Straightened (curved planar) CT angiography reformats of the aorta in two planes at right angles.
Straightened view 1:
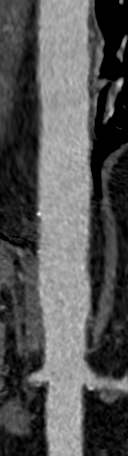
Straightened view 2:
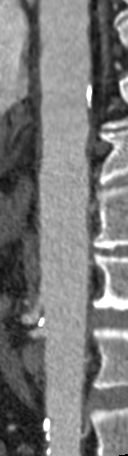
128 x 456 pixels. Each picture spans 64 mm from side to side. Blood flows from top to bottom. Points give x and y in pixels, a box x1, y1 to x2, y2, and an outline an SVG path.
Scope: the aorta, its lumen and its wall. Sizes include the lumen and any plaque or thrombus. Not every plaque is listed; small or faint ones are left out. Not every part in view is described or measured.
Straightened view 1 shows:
Aorta from the descending thoracic part to the abdominal part x1=35 y1=0 x2=90 y2=455: no aneurysm, dissection or stenosis, greatest width here about 25 mm.
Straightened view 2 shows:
Aorta from the descending thoracic part to the abdominal part x1=38 y1=0 x2=92 y2=455: single lumen, without aneurysm or stenosis, up to about 25 mm wide on this picture. Wall calcification: (x=46, y=425); (x=48, y=451); (x=89, y=92).
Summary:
No aneurysm, dissection or stenosis here. Atherosclerosis, with aortic wall calcification.